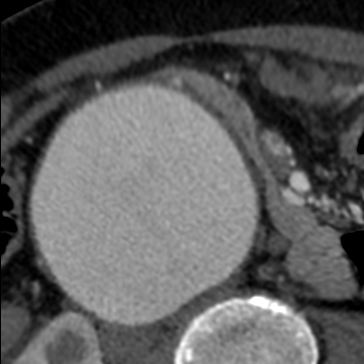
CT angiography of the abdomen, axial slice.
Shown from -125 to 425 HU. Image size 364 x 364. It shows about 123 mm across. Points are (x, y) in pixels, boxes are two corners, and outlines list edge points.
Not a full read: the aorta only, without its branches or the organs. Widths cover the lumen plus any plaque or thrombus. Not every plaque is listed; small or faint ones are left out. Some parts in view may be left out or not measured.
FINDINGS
Abdominal aorta (28, 83)-(256, 324): aneurysm, measuring 81 by 76 mm. Contrast-filled lumen: near 200 HU.
IMPRESSION
Aneurysm of the abdominal aorta.